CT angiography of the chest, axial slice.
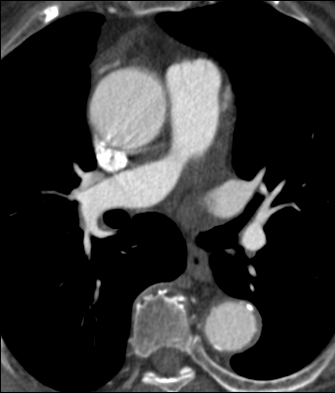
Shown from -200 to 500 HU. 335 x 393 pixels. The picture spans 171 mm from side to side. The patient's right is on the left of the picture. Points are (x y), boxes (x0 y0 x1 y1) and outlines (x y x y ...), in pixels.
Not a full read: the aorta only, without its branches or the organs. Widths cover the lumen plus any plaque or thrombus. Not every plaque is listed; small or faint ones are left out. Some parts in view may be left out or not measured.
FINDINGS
Ascending aorta outline (125 69 136 69 151 76 160 85 164 97 163 121 158 131 146 143 131 151 106 143 90 113 93 96 100 82 113 72): mild dilatation, diameter about 40 mm.
Descending aorta outline (223 299 245 301 256 313 258 320 256 337 242 349 215 349 204 333 203 318 207 309 216 301): single lumen, without aneurysm or stenosis, diameter about 28 mm. Contrast-filled lumen: outline (226 303 242 305 254 319 251 338 236 349 224 349 215 342 211 342 206 332 208 317 220 305). Calcified plaque: (217 347), along the right posterior wall; (249 307), along the left anterior wall.
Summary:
Mild dilatation of the ascending aorta. Atherosclerosis, with aortic wall calcification.